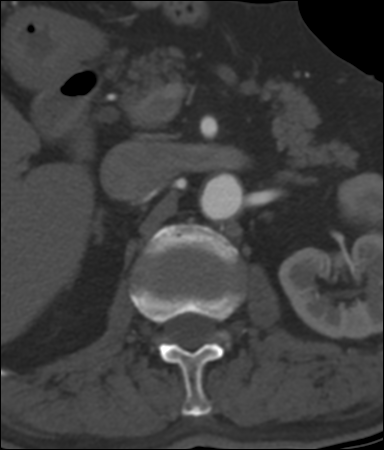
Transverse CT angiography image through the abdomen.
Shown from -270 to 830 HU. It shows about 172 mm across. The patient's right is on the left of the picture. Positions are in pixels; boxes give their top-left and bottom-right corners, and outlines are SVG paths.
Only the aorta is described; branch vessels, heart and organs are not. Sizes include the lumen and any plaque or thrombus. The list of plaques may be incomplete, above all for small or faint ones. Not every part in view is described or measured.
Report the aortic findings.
Abdominal aorta: x1=203 y1=177 x2=239 y2=216
- finding: single lumen, without aneurysm or stenosis
- size: measuring 19 by 16 mm